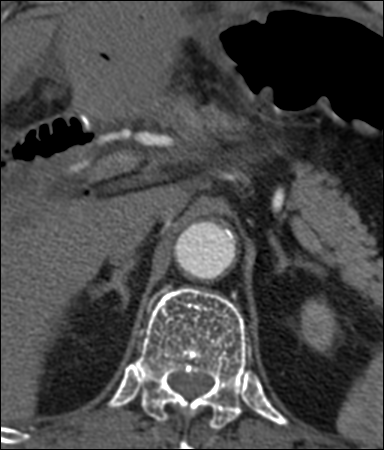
Transverse CT angiogram image through the aorta.
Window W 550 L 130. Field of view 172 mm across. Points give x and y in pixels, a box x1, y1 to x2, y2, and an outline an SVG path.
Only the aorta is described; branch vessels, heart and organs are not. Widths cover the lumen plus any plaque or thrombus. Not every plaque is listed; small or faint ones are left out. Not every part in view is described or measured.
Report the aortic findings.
Aorta x1=176 y1=222 x2=233 y2=278: no aneurysm, dissection or stenosis, about 25 mm across. Lumen: about 250 HU.